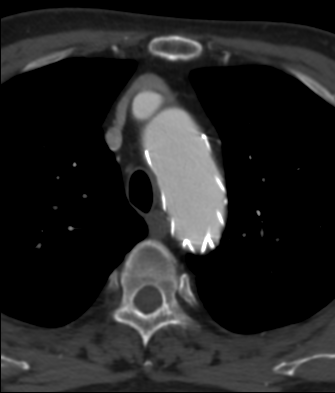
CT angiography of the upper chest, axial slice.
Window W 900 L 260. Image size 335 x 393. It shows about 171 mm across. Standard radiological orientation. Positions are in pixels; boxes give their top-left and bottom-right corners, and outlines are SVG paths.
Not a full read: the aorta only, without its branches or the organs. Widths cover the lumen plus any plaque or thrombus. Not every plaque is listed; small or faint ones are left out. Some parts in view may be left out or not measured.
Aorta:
Aortic arch outline M149 101L159 102L163 109L185 111L197 127L199 144L210 153L218 171L216 188L223 194V216L216 231L202 230L196 239L182 237L168 213L170 199L152 171L155 156L143 144L147 122L134 114L136 105Z: single lumen, without aneurysm or stenosis, seen along its length, about 30 mm in width. Very bright spots ring the wall: stent struts or dense calcium.
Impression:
No aneurysm, dissection or stenosis here.